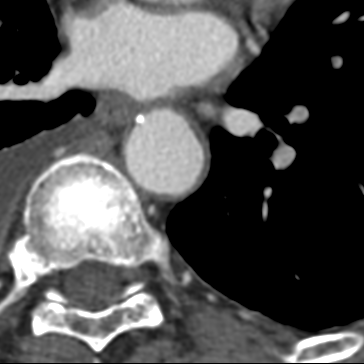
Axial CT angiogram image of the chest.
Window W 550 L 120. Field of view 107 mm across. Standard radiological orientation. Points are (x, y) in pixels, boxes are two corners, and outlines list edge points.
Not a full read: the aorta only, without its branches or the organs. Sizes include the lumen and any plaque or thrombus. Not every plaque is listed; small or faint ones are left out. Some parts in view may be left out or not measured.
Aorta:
Descending aorta (123, 107)-(211, 195): no aneurysm, dissection or stenosis, diameter about 26 mm. Lumen: about 260 HU. Non-calcified plaque or thrombus: (199, 132), on the left side. Calcified plaque: (140, 118), on the right anterior side.
Conclusion:
No aneurysm, dissection or stenosis here. Atherosclerosis, with calcified and non-calcified wall material.